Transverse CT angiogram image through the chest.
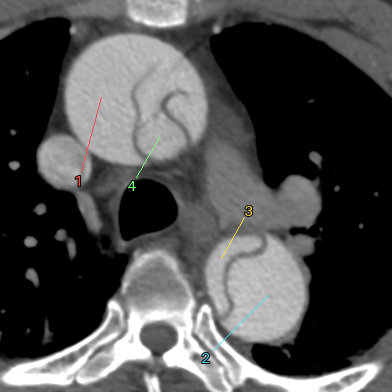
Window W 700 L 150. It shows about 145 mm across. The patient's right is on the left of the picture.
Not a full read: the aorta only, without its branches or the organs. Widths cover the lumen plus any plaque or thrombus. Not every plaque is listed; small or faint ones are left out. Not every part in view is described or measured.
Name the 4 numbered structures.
1. Lumen of the ascending aorta.
2. False lumen of the descending aorta.
3. True lumen of the descending aorta.
4. Lumen of the ascending aorta.
Dissection of the ascending aorta and descending aorta. Stanford type A dissection, since it involves the ascending aorta.